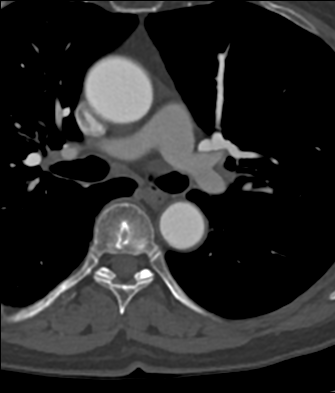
Axial CT angiogram image of the chest.
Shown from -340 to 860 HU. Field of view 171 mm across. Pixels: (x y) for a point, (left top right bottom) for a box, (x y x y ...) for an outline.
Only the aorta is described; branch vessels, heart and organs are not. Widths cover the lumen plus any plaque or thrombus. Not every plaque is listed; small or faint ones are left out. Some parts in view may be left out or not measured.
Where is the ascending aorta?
Outline (107 59 123 59 134 64 143 72 150 84 150 105 135 120 114 121 106 118 98 113 88 100 86 80 92 69 102 60).
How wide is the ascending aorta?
Diameter about 33 mm.
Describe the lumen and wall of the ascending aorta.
Contrast-filled lumen: about 500 HU.
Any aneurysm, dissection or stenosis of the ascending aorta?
Not aneurysmal, dissected or narrowed.
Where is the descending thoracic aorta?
Outline (176 203 189 204 202 219 201 236 187 247 176 247 161 232 162 215).
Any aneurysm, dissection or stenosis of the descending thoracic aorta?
No aneurysm, dissection or stenosis.
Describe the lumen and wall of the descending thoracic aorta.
Contrast-filled lumen: near 470 HU.
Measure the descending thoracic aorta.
23 x 22 mm.